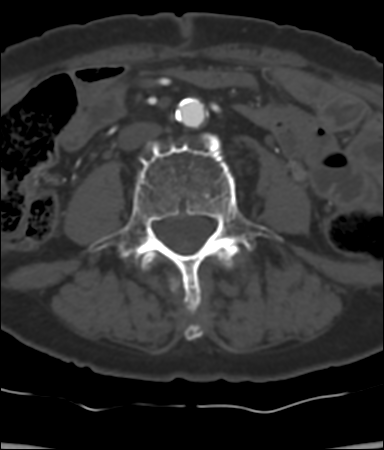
CT angiography of the abdomen, axial slice.
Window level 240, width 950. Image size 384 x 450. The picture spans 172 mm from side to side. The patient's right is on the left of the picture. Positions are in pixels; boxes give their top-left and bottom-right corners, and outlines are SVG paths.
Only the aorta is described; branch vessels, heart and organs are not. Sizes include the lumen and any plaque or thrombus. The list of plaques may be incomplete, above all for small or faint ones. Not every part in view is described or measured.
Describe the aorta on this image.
Abdominal aorta x1=174 y1=96 x2=207 y2=126: not aneurysmal, dissected or narrowed, 15 x 14 mm. Calcified plaque: (x=178, y=116), along the right wall.